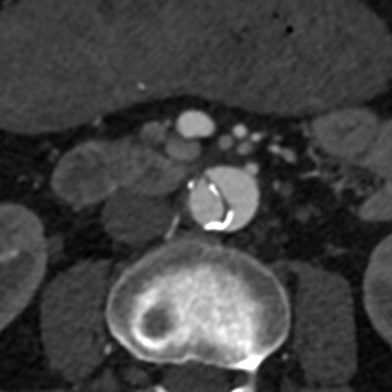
Axial CT angiography image of the abdomen.
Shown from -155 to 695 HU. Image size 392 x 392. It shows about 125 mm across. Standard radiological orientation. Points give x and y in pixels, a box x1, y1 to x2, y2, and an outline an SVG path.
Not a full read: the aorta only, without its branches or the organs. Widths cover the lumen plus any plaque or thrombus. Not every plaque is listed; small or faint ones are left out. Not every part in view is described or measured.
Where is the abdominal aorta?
Outline M218 166L239 168L256 183V209L250 219L235 230H205L188 207V183Z.
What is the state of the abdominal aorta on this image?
Dissection, with two lumens.
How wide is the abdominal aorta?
Measuring 23 by 21 mm.
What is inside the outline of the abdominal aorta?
True lumen: outline M199 178L207 182L206 190L223 206L221 217H212L201 224L192 217L188 207L190 192Z, along the right wall, near 350 HU. False lumen: (x=238, y=188), along the left anterior wall, about 370 HU. Wall calcification: (x=190, y=185), along the right anterior wall; (x=212, y=187), on the right anterior side; (x=217, y=225), along the posterior wall.